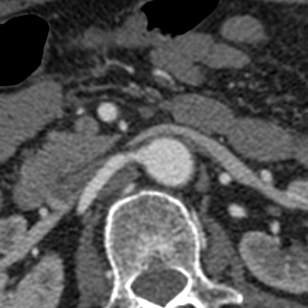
Axial CT angiogram image of the abdomen.
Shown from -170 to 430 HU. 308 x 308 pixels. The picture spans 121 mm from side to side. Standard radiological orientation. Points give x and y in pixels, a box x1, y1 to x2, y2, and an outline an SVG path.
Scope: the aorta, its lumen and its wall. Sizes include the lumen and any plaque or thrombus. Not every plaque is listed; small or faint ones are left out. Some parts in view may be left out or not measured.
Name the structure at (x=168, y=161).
Lumen of the abdominal aorta.
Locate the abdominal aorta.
x1=137 y1=140 x2=191 y2=183.
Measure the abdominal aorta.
About 17 mm wide, cut at a slant.
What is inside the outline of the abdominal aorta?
Lumen: about 270 HU.
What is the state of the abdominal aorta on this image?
Not aneurysmal, dissected or narrowed.